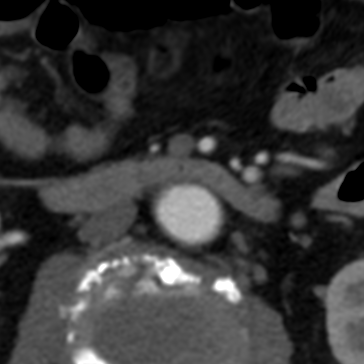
Axial CT angiography image of the abdomen.
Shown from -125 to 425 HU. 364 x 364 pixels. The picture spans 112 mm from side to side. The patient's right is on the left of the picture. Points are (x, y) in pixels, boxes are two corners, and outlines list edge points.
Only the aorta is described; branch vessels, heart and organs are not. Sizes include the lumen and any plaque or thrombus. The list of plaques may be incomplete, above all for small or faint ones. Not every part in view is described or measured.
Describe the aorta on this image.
Abdominal aorta (160, 187)-(218, 238): not aneurysmal, dissected or narrowed, short axis about 16 mm (oblique cut).